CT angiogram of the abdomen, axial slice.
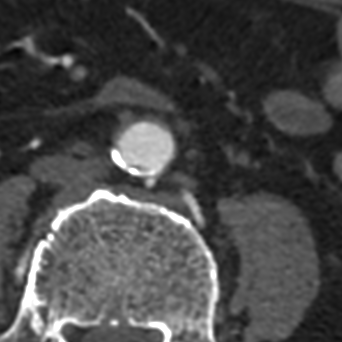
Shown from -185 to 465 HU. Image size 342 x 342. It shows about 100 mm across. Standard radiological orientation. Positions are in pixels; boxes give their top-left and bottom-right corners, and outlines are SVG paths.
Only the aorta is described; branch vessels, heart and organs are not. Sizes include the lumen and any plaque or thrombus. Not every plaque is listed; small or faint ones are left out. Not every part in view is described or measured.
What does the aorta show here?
[{"segment": "abdominal aorta", "location": "x1=111 y1=124 x2=170 y2=174", "finding": "no aneurysm, dissection or stenosis", "size": "18 x 14 mm", "contrast-filled lumen": "about 300 HU", "wall calcification": "(x=116, y=157), along the right wall; (x=133, y=171), on the right posterior side"}]